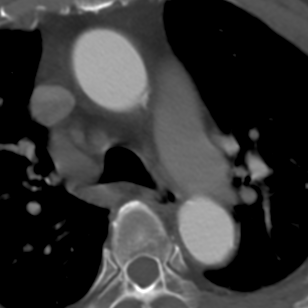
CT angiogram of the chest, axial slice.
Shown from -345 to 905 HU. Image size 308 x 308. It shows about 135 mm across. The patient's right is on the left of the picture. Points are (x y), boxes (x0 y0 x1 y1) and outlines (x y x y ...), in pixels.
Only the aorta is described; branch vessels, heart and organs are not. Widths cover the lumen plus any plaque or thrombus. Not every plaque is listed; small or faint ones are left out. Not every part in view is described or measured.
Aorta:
Ascending aorta (73 29 148 109): single lumen, without aneurysm or stenosis, about 29 mm wide, cut at a slant.
Descending thoracic aorta (178 197 234 263): no aneurysm, dissection or stenosis, short axis about 23 mm (oblique cut). Lumen: about 470 HU.
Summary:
No aneurysm, dissection or stenosis here.